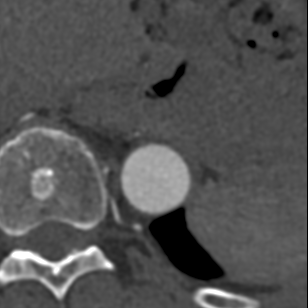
Axial CT angiogram image of the aorta.
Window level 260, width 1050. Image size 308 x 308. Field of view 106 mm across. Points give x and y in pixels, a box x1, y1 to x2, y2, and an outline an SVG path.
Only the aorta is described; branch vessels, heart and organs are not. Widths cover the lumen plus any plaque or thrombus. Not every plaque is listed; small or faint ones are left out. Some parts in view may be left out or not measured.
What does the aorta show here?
Aorta outline M148 144L174 150L190 174V187L184 199L158 213L134 207L122 189V168L126 158Z: no aneurysm, dissection or stenosis, about 24 mm across. Patent lumen: near 400 HU.